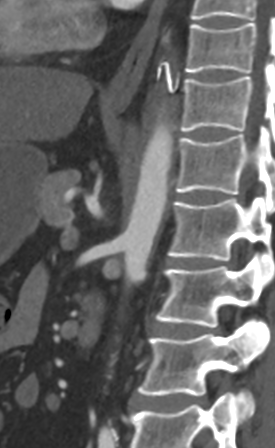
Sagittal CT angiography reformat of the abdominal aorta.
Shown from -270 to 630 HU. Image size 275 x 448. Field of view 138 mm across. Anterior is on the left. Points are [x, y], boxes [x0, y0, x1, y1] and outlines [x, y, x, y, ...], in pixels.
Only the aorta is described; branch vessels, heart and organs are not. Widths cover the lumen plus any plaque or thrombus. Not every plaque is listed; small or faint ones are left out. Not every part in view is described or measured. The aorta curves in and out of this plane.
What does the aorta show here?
Aorta from the descending thoracic part to the abdominal part [121, 86, 180, 279]: single lumen, without aneurysm or stenosis, up to about 20 mm wide on this picture. Lumen: outline [161, 125, 165, 126, 171, 140, 169, 167, 165, 174, 164, 207, 144, 263, 144, 275, 140, 279, 131, 279, 127, 274, 126, 253, 122, 247, 126, 242, 127, 228, 136, 201, 145, 153, 149, 142], about 340 HU. Non-calcified plaque or thrombus: [161, 108]; [170, 176]; [172, 158].